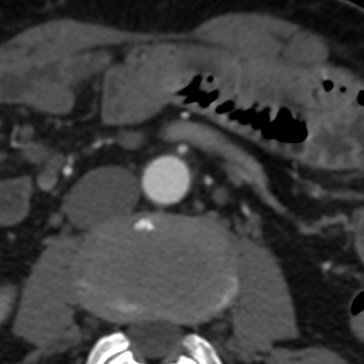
CT angiography of the abdomen, axial slice.
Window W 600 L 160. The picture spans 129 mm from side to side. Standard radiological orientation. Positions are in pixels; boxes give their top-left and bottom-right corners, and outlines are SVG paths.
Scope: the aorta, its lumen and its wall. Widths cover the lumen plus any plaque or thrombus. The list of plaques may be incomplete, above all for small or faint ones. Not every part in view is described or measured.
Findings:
Abdominal aorta x1=144 y1=159 x2=187 y2=201: single lumen, without aneurysm or stenosis, about 16 mm across.
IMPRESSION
No aneurysm, dissection or stenosis here.